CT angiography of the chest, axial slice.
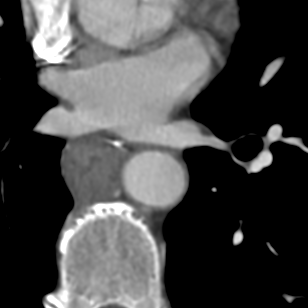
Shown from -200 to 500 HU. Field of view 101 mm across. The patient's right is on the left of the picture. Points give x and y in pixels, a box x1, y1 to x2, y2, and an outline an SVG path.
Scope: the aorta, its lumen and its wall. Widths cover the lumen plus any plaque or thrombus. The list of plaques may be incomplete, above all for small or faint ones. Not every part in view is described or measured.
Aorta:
Descending thoracic aorta x1=123 y1=152 x2=183 y2=206: single lumen, without aneurysm or stenosis, measuring 20 by 18 mm.
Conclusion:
No aneurysm, dissection or stenosis here.